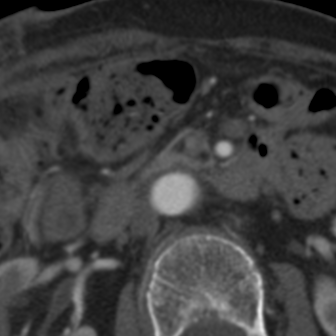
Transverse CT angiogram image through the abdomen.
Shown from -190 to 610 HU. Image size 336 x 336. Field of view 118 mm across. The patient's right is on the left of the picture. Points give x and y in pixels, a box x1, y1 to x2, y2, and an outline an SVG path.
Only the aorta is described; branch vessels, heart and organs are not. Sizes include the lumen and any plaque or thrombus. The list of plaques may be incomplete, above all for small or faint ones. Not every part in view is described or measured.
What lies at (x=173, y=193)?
Lumen of the abdominal aorta.
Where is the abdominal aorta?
x1=151 y1=173 x2=196 y2=214.
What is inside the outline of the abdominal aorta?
Lumen: about 340 HU.
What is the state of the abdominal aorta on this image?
Not aneurysmal, dissected or narrowed.
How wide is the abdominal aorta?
Measuring 17 by 14 mm.